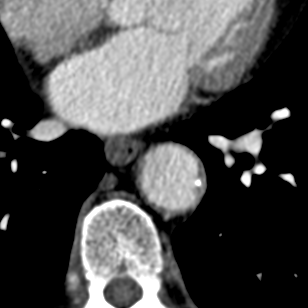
CT angiography of the chest, axial slice.
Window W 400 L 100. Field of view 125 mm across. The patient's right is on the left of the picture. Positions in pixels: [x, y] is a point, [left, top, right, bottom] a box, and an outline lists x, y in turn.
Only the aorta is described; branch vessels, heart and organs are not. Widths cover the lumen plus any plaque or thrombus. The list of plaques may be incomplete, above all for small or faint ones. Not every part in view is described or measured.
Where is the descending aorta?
Outline [163, 145, 183, 148, 202, 167, 200, 195, 186, 207, 166, 208, 158, 205, 146, 195, 143, 188, 146, 157].
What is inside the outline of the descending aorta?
Lumen: near 190 HU. Calcified plaque: [198, 182], along the left wall.
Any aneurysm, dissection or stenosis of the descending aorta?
Single lumen, without aneurysm or stenosis.
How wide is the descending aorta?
Diameter about 26 mm.